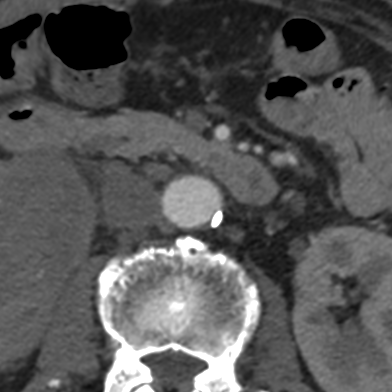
Transverse CT angiogram image through the abdomen.
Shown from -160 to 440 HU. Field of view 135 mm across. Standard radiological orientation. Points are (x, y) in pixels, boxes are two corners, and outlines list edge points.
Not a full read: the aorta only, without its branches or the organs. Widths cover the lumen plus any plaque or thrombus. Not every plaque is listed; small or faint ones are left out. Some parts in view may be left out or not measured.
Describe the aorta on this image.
[{"segment": "abdominal aorta", "location": "(163, 179)-(219, 225)", "finding": "no aneurysm, dissection or stenosis", "size": "about 16 mm wide, cut at a slant", "patent lumen": "about 240 HU", "calcified plaque": "(217, 218), along the left posterior wall"}]